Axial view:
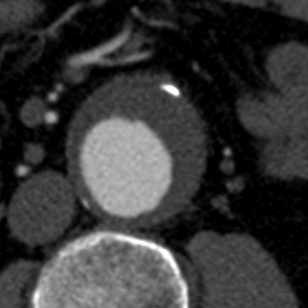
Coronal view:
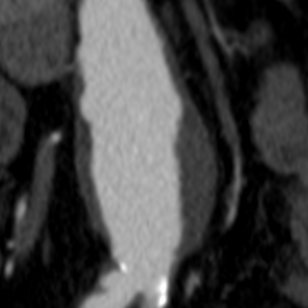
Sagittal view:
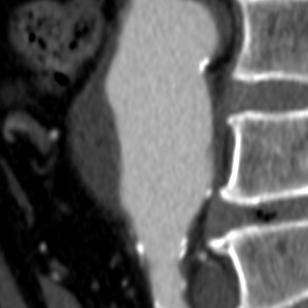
CT angiography close-ups of the aorta: axial, coronal and sagittal.
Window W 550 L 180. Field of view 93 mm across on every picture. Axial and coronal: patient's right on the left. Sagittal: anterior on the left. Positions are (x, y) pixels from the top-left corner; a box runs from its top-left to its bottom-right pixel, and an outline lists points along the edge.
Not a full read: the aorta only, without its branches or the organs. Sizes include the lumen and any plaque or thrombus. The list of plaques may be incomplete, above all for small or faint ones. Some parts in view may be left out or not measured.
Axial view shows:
Abdominal aorta outline (130, 77) (170, 81) (180, 91) (197, 117) (204, 152) (200, 181) (189, 199) (161, 220) (138, 226) (108, 222) (91, 211) (75, 191) (68, 166) (75, 117) (86, 99) (111, 81): aneurysmal dilatation, measuring 46 by 41 mm. Patent lumen: outline (113, 117) (130, 123) (141, 121) (169, 155) (167, 190) (152, 209) (135, 215) (119, 215) (104, 209) (86, 184) (81, 166) (81, 147) (86, 135) (98, 123), on the right posterior side, about 270 HU. Non-calcified plaque or thrombus: (161, 113), nearly circumferential. Calcified plaque: (173, 90), along the left anterior wall.
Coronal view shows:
Abdominal aorta outline (94, 16) (154, 16) (208, 129) (216, 180) (206, 228) (170, 264) (168, 295) (98, 295) (103, 277) (118, 267) (76, 182) (81, 129) (70, 77) (81, 19): aneurysmal, greatest width here about 40 mm. Patent lumen: (132, 121). Non-calcified plaque or thrombus: (84, 151); (195, 169). Calcified plaque: (123, 267); (163, 287).
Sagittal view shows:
Abdominal aorta outline (131, 0) (216, 2) (232, 19) (209, 74) (221, 102) (212, 109) (223, 115) (223, 168) (194, 214) (181, 261) (143, 258) (129, 231) (133, 223) (119, 222) (78, 182) (69, 152) (74, 104) (89, 89): aneurysmal dilatation, greatest width here about 44 mm. Patent lumen: (162, 120). Non-calcified plaque or thrombus: (96, 147); (217, 136). Calcified plaque: (140, 248); (183, 242); (201, 66).
IMPRESSION
Aneurysm of the abdominal aorta. Calcified and non-calcified wall material.